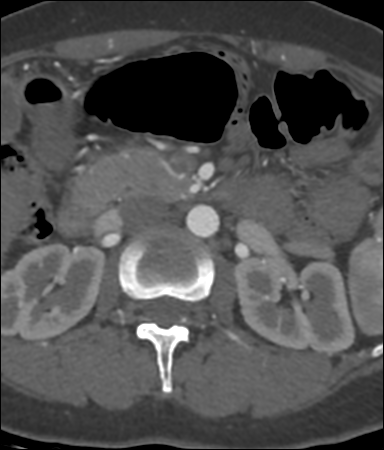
CT angiogram of the abdomen, axial slice.
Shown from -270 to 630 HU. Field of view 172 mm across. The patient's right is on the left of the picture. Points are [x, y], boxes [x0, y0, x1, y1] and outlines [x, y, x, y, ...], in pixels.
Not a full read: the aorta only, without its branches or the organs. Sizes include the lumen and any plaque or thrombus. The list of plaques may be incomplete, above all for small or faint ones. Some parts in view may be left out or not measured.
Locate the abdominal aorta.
[188, 207, 216, 234].
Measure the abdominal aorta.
Diameter about 13 mm.
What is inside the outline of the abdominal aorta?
Lumen: near 390 HU.
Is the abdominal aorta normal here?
No aneurysm, dissection or stenosis.